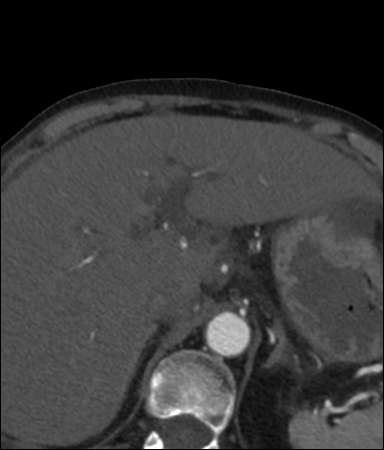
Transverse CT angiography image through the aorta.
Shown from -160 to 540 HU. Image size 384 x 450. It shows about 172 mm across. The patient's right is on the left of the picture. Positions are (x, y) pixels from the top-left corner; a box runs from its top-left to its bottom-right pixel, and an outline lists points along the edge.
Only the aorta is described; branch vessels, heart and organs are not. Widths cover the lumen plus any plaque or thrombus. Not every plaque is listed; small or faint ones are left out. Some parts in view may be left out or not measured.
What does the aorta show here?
Aorta (207, 314)-(248, 353): not aneurysmal, dissected or narrowed, about 18 mm across.